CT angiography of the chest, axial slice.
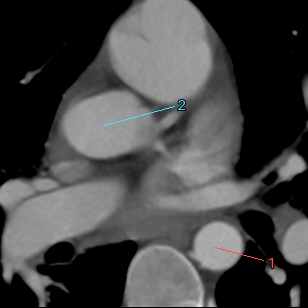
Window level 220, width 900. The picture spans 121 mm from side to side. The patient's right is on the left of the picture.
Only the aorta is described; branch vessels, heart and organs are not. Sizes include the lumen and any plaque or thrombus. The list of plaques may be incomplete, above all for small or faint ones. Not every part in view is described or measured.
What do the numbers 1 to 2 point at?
1. Lumen of the descending thoracic aorta.
2. Lumen of the proximal ascending aorta.
No aneurysm, dissection or stenosis here.